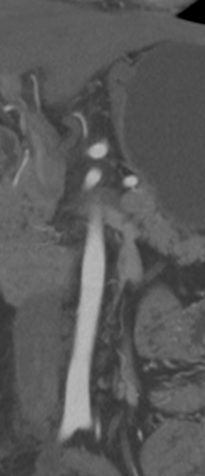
CT angiography of the abdomen, coronal view.
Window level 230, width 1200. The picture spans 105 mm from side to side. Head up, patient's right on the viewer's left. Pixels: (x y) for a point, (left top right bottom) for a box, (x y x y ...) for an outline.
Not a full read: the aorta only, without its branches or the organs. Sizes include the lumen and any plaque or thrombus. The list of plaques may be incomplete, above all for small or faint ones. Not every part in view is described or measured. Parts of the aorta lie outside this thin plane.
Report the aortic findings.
Abdominal aorta outline (93 231 98 231 97 234 100 236 102 269 100 292 87 352 85 392 88 422 86 425 63 427 67 407 69 373 76 356 79 336 85 255 90 234): unremarkable, up to about 12 mm wide on this picture.